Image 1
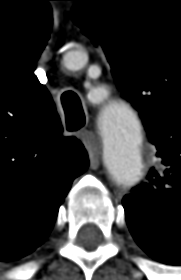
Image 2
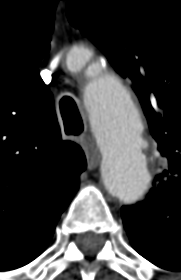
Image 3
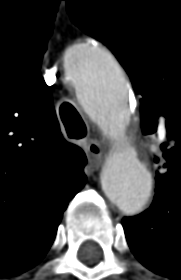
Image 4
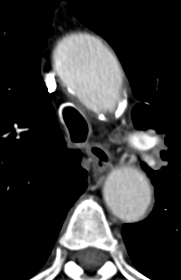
Consecutive axial CT angiogram images running from head to feet.
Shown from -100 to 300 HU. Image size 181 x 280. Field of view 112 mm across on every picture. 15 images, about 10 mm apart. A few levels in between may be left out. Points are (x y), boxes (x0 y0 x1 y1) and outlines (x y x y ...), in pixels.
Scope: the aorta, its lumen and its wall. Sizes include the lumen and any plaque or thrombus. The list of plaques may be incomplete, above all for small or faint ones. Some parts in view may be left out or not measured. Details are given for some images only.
Image 3. Aortic arch outline (80 38 97 41 110 52 122 69 137 101 138 136 150 166 151 190 142 208 131 215 124 214 102 189 100 173 112 143 79 107 74 88 64 81 65 51): no dissection or stenosis seen; the true width is hard to judge on this cut, cut lengthwise, about 33 mm wide. Non-calcified wall material: (83 40); (133 130). Wall calcification: (94 43); (132 102).
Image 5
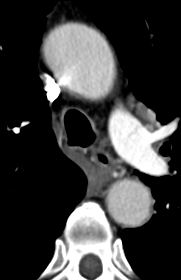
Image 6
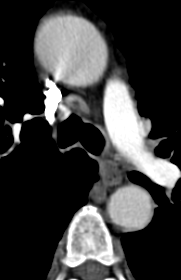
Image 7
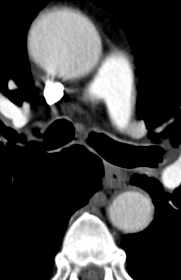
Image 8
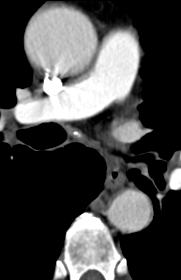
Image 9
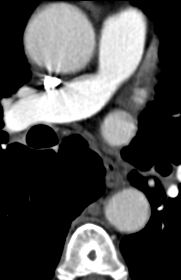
Image 5. Ascending aorta (44 23 115 98): borderline in width, below aneurysm size; no dissection or stenosis, short axis about 38 mm (oblique cut). Descending thoracic aorta (106 179 155 227): no aneurysm, dissection or stenosis, about 30 mm across. Non-calcified wall material: (152 208), along the left wall.
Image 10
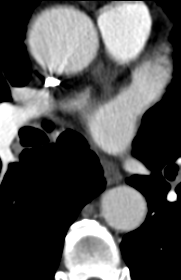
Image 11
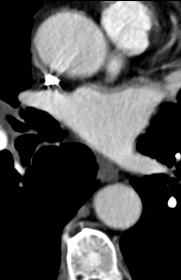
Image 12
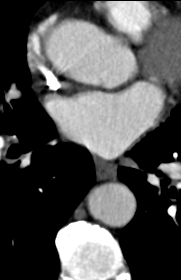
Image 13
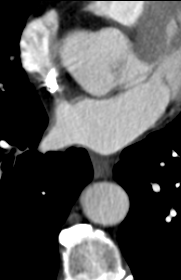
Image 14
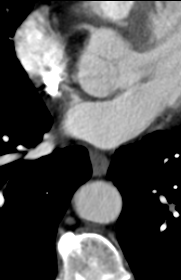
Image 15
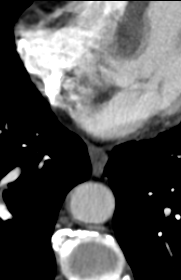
Image 11. Ascending aorta (35 11 122 76): slightly wide (borderline), with no dissection or stenosis, short axis about 37 mm (oblique cut). Descending thoracic aorta (94 184 140 228): single lumen, without aneurysm or stenosis, 30 x 27 mm.
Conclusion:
Dilatation of the ascending aorta, seen from images 7 to 8. Mild dilatation of the descending thoracic aorta, seen on image 4. No dissection or stenosis on these images. Atherosclerosis, with calcified and non-calcified wall material.